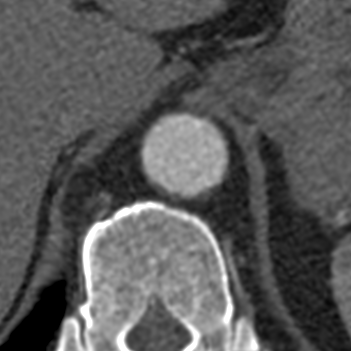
Transverse CT angiogram image through the aorta.
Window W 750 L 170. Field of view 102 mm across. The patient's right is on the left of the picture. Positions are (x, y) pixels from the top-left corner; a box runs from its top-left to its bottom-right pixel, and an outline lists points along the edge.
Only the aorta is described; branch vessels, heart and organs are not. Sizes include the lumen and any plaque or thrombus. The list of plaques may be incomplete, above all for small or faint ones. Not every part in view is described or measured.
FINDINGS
Aorta outline (166, 117) (203, 119) (215, 128) (224, 144) (220, 177) (196, 194) (164, 194) (145, 168) (145, 140): no aneurysm, dissection or stenosis, about 24 mm across.
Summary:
No aneurysm, dissection or stenosis here.